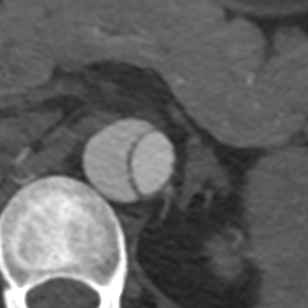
Transverse CT angiogram image through the aorta.
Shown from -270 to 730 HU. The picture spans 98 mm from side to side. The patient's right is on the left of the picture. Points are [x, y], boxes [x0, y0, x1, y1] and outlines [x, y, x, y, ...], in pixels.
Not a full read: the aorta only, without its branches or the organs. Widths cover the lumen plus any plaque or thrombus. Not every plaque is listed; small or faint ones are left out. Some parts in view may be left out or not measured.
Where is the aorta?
[83, 120, 173, 201].
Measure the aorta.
About 27 mm across.
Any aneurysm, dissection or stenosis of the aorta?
Dissection, with two lumens.
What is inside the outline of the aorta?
True lumen: [152, 162], along the left wall. False lumen: outline [117, 120, 145, 122, 133, 150, 127, 154, 124, 173, 133, 196, 126, 201, 96, 193, 83, 167, 87, 142], on the right side, near 320 HU.